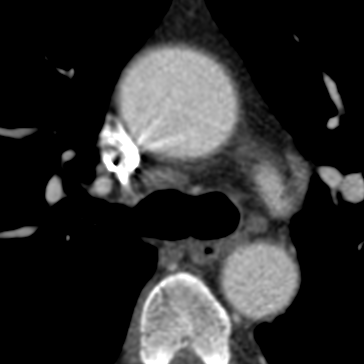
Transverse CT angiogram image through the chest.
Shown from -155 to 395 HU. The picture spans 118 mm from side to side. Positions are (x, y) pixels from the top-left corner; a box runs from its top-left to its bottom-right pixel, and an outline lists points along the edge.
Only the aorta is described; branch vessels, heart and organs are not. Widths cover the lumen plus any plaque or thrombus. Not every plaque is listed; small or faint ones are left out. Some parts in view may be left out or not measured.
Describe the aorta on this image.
[{"segment": "ascending aorta", "location": "(121, 50)-(235, 156)", "finding": "borderline in width, below aneurysm size; no dissection or stenosis", "size": "38 x 35 mm", "lumen": "near 230 HU"},
{"segment": "descending thoracic aorta", "location": "(224, 245)-(295, 314)", "finding": "single lumen, without aneurysm or stenosis", "size": "24 x 23 mm"}]